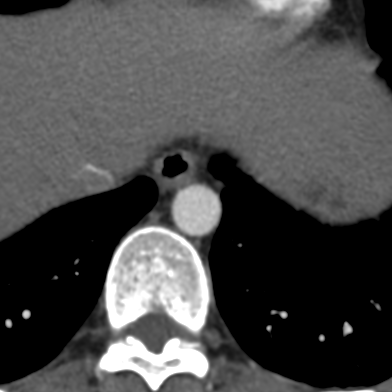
Transverse CT angiogram image through the aorta.
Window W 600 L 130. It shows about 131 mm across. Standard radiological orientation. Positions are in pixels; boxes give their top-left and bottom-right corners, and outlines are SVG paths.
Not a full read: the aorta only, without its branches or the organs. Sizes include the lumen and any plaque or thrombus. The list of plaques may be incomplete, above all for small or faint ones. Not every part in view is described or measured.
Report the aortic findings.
Aorta x1=175 y1=186 x2=218 y2=233: unremarkable, about 15 mm across. Patent lumen: about 270 HU.